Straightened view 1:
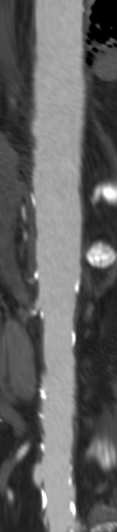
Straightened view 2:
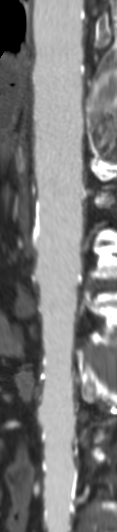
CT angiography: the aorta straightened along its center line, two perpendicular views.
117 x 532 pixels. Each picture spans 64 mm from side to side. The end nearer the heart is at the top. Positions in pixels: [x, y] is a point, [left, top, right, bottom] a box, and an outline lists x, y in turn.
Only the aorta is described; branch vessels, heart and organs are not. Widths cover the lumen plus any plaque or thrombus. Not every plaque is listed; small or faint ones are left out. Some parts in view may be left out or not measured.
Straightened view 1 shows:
Aorta from the descending thoracic part to the abdominal part [30, 0, 85, 531]: wider than usual near the diaphragm, greatest width here about 29 mm. Non-calcified plaque or thrombus: outline [34, 208, 37, 231, 35, 240, 32, 231, 32, 211]; [40, 455]; outline [79, 168, 82, 171, 84, 190, 85, 228, 83, 232, 81, 232, 81, 204, 77, 188, 80, 175]. Calcified plaque: [34, 201]; [36, 275]; [43, 395]; [44, 497]; [72, 507]; [76, 287].
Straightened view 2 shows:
Aorta from the descending thoracic part to the abdominal part [30, 0, 87, 531]: wider than usual near the diaphragm, greatest width here about 29 mm. Non-calcified plaque or thrombus: [34, 199]; [84, 203]. Calcified plaque: [36, 231]; [72, 494]; [79, 277].
Impression:
Mild dilatation of the aorta. Calcified and non-calcified wall material.